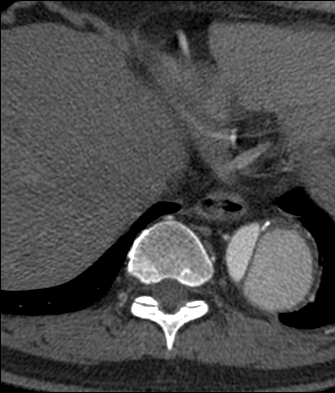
Axial CT angiogram image of the chest.
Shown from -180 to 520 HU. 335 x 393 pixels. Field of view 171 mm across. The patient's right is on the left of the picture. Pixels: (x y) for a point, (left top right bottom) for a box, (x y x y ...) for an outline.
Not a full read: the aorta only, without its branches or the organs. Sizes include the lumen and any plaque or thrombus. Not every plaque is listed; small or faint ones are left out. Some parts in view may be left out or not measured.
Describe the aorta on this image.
Descending aorta: (225 219 319 311)
- finding: aneurysm with dissection
- size: diameter about 48 mm
- true lumen: (242 244), on the right anterior side
- false lumen: (280 272), about 200 HU
- non-calcified wall material: (239 286), on the right posterior side; outline (271 219 286 220 296 225 306 234 307 239 316 250 319 258 319 276 315 287 306 298 304 296 308 292 313 278 311 274 312 257 309 248 295 230 281 230 276 227 275 230 266 232), on the left anterior side
- calcified plaque: (267 223), on the anterior side